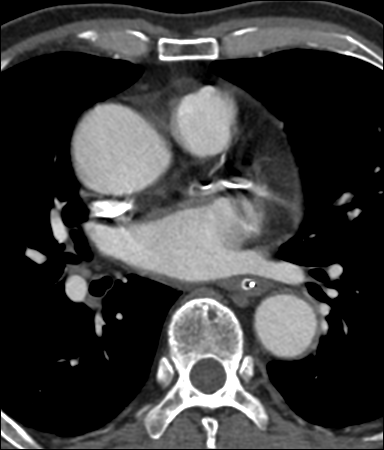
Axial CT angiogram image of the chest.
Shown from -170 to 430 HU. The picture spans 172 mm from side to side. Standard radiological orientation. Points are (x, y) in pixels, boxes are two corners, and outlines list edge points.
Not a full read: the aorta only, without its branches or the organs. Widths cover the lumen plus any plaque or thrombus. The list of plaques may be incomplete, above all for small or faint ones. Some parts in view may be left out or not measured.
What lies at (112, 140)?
Patent lumen of the proximal ascending aorta.
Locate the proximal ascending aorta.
Outline (104, 105) (126, 108) (139, 116) (156, 133) (165, 148) (164, 167) (152, 173) (125, 200) (111, 201) (103, 192) (92, 188) (84, 180) (84, 174) (75, 155) (75, 141) (81, 125) (97, 107).
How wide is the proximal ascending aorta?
Diameter about 40 mm.
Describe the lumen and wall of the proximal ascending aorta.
Patent lumen: about 250 HU.
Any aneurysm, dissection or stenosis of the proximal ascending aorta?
Mildly dilated; no dissection or stenosis.
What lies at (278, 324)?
Patent lumen of the descending aorta.
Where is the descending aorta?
Outline (277, 293) (296, 293) (306, 297) (315, 306) (320, 317) (320, 335) (315, 346) (307, 354) (296, 359) (278, 359) (270, 356) (255, 339) (255, 312) (267, 297).
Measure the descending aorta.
About 30 mm across.
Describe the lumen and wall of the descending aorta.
Patent lumen: outline (276, 296) (284, 296) (285, 300) (286, 296) (302, 300) (314, 314) (314, 333) (299, 353) (277, 354) (263, 343) (258, 333) (258, 308) (267, 299), about 250 HU. Non-calcified wall material: outline (317, 327) (320, 327) (320, 335) (315, 346) (307, 354) (300, 356) (311, 342), on the left posterior side, about 70 HU.
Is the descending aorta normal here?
Single lumen, without aneurysm or stenosis.